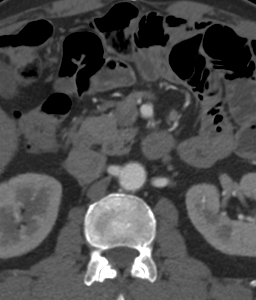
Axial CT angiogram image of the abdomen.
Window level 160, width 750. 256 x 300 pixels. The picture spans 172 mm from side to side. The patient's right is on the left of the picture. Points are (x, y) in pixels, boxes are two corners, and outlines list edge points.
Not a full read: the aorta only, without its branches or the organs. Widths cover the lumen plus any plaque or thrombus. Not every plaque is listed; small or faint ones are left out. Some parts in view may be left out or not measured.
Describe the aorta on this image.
Abdominal aorta (119, 164)-(144, 189): single lumen, without aneurysm or stenosis, about 18 mm across. Contrast-filled lumen: near 300 HU.